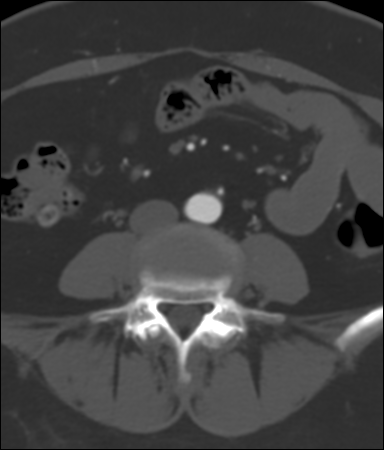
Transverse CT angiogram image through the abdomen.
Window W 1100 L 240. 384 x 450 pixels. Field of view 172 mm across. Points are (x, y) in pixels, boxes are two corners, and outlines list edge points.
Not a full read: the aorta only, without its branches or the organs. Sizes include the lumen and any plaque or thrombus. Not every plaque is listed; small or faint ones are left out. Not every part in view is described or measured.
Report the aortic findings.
Abdominal aorta (185, 189)-(221, 222): single lumen, without aneurysm or stenosis, about 16 mm across. Lumen: about 480 HU.